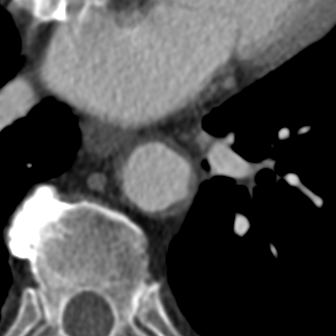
CT angiogram of the chest, axial slice.
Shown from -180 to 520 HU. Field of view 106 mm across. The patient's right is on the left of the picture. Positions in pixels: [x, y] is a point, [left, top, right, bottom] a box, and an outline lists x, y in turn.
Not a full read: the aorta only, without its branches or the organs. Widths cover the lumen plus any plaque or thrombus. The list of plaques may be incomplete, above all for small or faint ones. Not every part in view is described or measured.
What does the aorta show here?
[{"segment": "descending thoracic aorta", "location": "outline [148, 142, 176, 144, 193, 163, 193, 192, 174, 211, 146, 211, 124, 193, 122, 168, 131, 153]", "finding": "not aneurysmal, dissected or narrowed", "size": "about 23 mm across", "patent lumen": "near 250 HU"}]